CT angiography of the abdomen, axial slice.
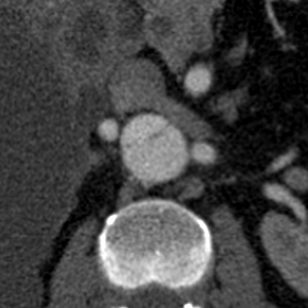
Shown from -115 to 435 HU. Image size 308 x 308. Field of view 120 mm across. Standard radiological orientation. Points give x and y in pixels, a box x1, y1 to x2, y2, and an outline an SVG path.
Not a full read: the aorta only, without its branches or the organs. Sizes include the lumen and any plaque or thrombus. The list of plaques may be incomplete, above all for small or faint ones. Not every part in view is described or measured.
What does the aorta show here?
Abdominal aorta x1=121 y1=115 x2=184 y2=179: dissected, with a true and a false lumen, 27 x 24 mm. True lumen: outline M144 115L161 116L166 123L146 139L123 144L121 136L125 127L134 118Z, on the right anterior side, near 240 HU. False lumen: (x=164, y=156), along the left posterior wall, near 220 HU.